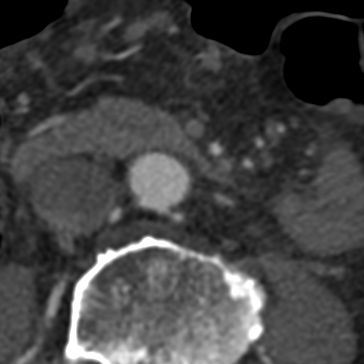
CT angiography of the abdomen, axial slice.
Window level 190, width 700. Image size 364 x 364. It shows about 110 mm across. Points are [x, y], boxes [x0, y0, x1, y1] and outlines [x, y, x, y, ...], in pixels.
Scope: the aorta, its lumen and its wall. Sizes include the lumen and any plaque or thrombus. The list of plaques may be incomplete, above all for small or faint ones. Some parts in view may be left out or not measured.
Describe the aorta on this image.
Abdominal aorta [132, 155, 187, 207]: not aneurysmal, dissected or narrowed, measuring 17 by 16 mm.